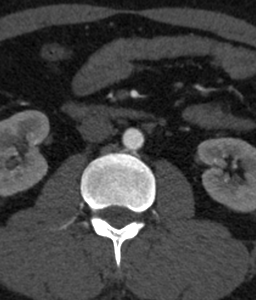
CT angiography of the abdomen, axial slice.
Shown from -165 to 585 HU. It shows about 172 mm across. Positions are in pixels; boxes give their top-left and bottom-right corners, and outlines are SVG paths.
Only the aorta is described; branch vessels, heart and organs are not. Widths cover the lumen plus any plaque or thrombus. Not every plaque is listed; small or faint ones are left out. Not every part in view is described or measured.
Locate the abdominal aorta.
x1=123 y1=129 x2=142 y2=149.
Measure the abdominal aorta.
Measuring 14 by 13 mm.
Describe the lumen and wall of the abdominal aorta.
Patent lumen: about 370 HU.
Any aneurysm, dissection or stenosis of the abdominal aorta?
Single lumen, without aneurysm or stenosis.